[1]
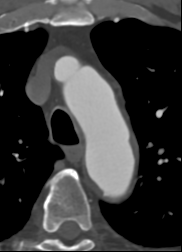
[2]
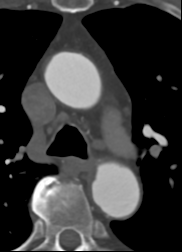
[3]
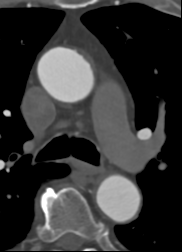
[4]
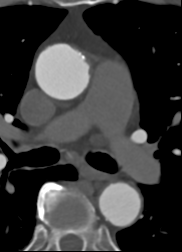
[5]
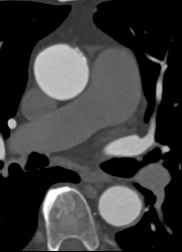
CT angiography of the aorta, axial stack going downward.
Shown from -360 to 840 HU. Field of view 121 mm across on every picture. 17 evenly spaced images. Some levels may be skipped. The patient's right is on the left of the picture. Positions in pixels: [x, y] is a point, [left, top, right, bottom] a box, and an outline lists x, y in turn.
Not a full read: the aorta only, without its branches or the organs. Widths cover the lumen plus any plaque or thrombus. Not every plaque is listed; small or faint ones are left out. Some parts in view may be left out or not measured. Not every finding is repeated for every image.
Image 1. Aortic arch outline [70, 59, 75, 59, 82, 66, 91, 67, 107, 83, 112, 91, 115, 104, 128, 129, 128, 142, 132, 150, 134, 164, 129, 183, 120, 195, 104, 195, 91, 184, 84, 174, 86, 150, 85, 134, 66, 103, 62, 83, 54, 75, 54, 71]: single lumen, without aneurysm or stenosis, seen along its length, about 33 mm in width. Non-calcified plaque or thrombus: [94, 184].
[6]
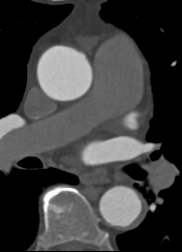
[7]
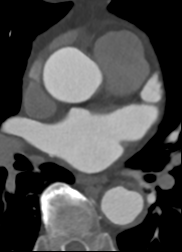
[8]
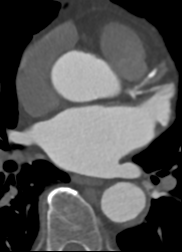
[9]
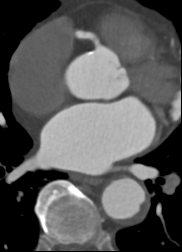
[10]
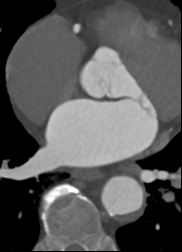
Image 7. Descending aorta [101, 184, 143, 224]: not aneurysmal, dissected or narrowed, diameter about 28 mm. Non-calcified plaque or thrombus: [129, 187], along the anterior wall.
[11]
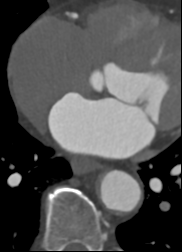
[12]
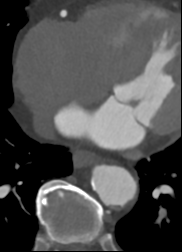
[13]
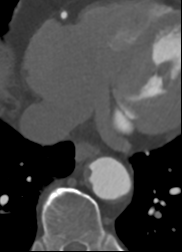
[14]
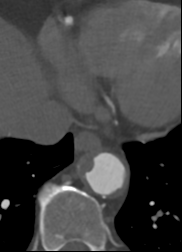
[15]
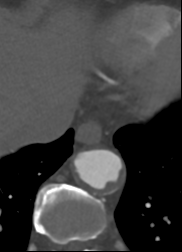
Image 15. Descending aorta [75, 146, 122, 193]: wider than usual, measuring 33 by 32 mm. Lumen: [97, 167]. Non-calcified plaque or thrombus: [110, 185], on the posterior side.
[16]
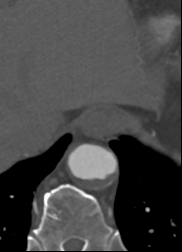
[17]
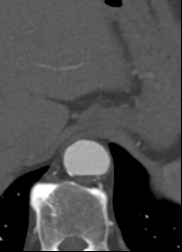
Image 17. Aorta [64, 141, 108, 181]: no aneurysm, dissection or stenosis, diameter about 29 mm. Non-calcified plaque or thrombus: [85, 177], on the posterior side. Wall calcification: [70, 173], along the right posterior wall.
IMPRESSION
Mild dilatation of the descending aorta, seen from images 2 to 15. Borderline calibre of the ascending aorta, seen from images 3 to 6. No dissection or stenosis on these images. Calcified plaque and non-calcified plaque or thrombus.